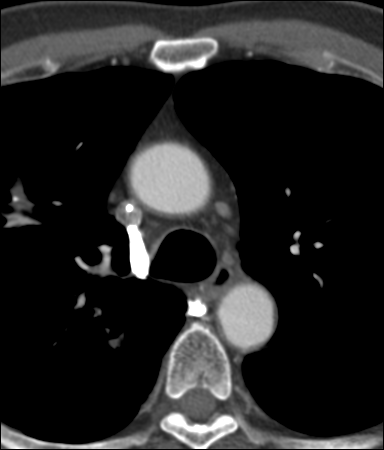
CT angiography of the chest, axial slice.
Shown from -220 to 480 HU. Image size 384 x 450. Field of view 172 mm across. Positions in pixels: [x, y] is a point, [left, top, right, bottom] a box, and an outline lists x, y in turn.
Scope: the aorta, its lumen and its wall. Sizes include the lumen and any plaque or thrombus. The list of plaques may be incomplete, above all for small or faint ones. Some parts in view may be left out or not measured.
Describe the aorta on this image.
Ascending aorta outline [162, 144, 186, 147, 197, 156, 206, 171, 207, 196, 194, 210, 157, 210, 144, 203, 132, 186, 132, 165, 137, 157, 146, 150]: single lumen, without aneurysm or stenosis, diameter about 33 mm. Patent lumen: near 290 HU.
Descending aorta outline [237, 285, 255, 285, 272, 303, 272, 329, 269, 335, 263, 341, 248, 347, 240, 347, 231, 342, 225, 335, 219, 318, 222, 299]: single lumen, without aneurysm or stenosis, 28 x 24 mm.